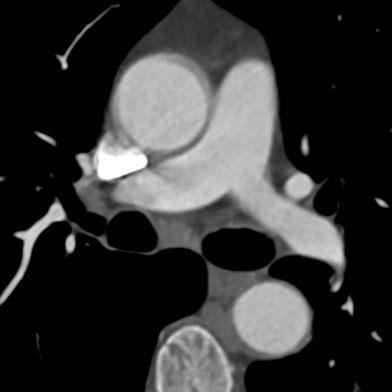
CT angiogram of the chest, axial slice.
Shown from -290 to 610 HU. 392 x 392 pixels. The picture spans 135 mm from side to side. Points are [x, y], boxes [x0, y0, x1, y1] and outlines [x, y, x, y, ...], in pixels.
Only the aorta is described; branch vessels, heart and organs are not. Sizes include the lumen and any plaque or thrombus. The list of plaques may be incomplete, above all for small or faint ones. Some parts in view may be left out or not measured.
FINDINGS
Ascending aorta outline [155, 55, 171, 55, 198, 78, 208, 94, 202, 128, 185, 145, 175, 149, 139, 149, 118, 118, 118, 84, 135, 63]: single lumen, without aneurysm or stenosis, about 32 mm across.
Descending aorta outline [264, 282, 289, 288, 301, 298, 307, 310, 303, 336, 292, 349, 282, 353, 252, 347, 238, 333, 234, 321, 236, 300, 252, 286]: not aneurysmal, dissected or narrowed, about 25 mm across. Contrast-filled lumen: near 350 HU.
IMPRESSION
No aneurysm, dissection or stenosis here.